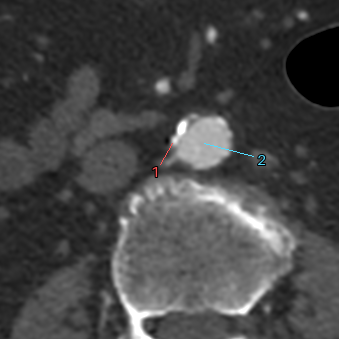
Transverse CT angiogram image through the abdomen.
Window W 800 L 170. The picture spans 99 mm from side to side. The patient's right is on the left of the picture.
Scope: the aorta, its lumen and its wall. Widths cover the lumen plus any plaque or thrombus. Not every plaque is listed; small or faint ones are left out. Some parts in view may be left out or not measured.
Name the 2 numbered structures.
1. Wall calcification in the abdominal aorta.
2. Contrast-filled lumen of the abdominal aorta.
No aneurysm, dissection or stenosis here. Atherosclerosis, with calcified plaque.